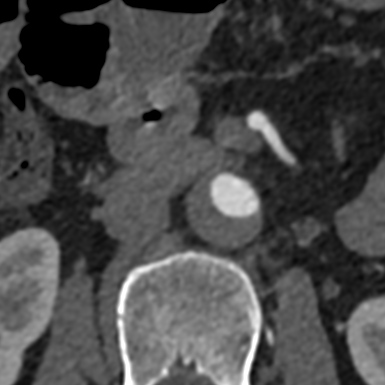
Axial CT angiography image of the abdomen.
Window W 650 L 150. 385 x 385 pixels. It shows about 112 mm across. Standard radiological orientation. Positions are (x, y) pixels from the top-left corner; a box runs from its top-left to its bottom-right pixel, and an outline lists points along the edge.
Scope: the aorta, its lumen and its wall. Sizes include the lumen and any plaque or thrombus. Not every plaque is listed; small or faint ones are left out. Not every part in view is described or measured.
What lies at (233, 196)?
True lumen of the abdominal aorta.
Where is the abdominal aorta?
(189, 176)-(262, 244).
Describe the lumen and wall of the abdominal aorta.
True lumen: (233, 196), on the left anterior side. False lumen: outline (207, 179) (211, 180) (211, 201) (225, 215) (247, 217) (262, 210) (260, 224) (247, 239) (238, 244) (220, 244) (194, 227) (189, 217) (189, 199), along the right posterior wall, about 60 HU.
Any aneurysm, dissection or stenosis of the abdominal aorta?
Dissected, with a true and a false lumen.
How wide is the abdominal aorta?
About 21 mm across.